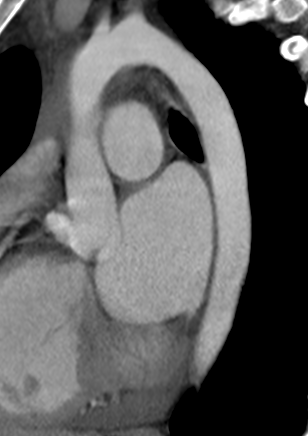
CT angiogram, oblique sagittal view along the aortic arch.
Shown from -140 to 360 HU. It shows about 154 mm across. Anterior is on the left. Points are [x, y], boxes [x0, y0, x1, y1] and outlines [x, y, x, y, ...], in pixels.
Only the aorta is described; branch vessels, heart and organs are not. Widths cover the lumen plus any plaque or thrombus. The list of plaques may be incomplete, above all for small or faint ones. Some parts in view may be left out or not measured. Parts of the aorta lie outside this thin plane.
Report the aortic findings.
Aorta from the ascending part to the descending thoracic part outline [137, 14, 212, 77, 243, 153, 247, 262, 229, 327, 199, 368, 219, 255, 218, 212, 203, 129, 180, 87, 158, 65, 121, 65, 95, 103, 96, 127, 90, 132, 118, 222, 69, 223, 73, 64, 99, 24, 114, 29]: normal, up to about 22 mm wide on this picture.